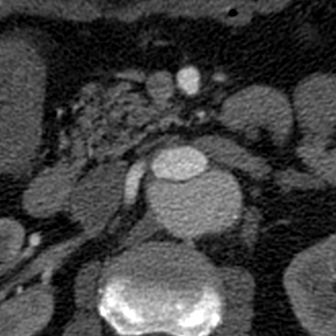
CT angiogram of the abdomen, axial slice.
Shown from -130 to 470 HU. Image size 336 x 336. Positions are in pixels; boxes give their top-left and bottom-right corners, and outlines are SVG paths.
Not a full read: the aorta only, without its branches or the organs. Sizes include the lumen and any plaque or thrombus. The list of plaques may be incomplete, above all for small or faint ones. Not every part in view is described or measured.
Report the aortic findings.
Abdominal aorta: x1=138 y1=145 x2=240 y2=238
- finding: dissection, with two lumens
- true lumen: outline M185 146L196 147L204 153L207 156V168L186 183L182 179L180 183L154 185L155 175L151 164L155 155L167 147Z, on the right anterior side, near 280 HU
- false lumen: outline M206 170H217L234 179L240 191L239 213L232 215L229 226L219 230L203 229L197 236H183L169 230L155 214L151 190L155 186L169 184L184 186Z, along the left posterior wall, near 180 HU